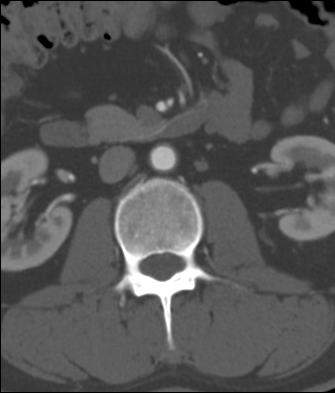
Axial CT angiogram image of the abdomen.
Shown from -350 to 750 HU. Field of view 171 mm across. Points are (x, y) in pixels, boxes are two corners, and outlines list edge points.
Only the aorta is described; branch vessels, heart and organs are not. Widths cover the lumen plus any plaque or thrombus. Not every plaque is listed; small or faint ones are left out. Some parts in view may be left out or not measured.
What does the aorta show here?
Abdominal aorta (151, 145)-(175, 169): not aneurysmal, dissected or narrowed, 13 x 13 mm.